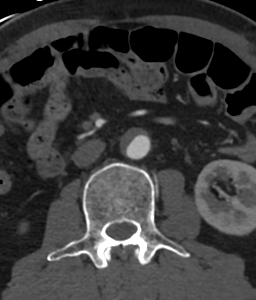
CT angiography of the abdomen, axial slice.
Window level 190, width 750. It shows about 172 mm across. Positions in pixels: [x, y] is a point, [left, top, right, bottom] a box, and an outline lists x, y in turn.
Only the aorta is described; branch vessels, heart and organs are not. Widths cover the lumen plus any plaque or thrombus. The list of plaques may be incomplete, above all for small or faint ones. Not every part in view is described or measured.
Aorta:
Abdominal aorta [120, 128, 151, 158]: no aneurysm, dissection or stenosis, about 21 mm across. Contrast-filled lumen: outline [139, 135, 147, 137, 149, 140, 149, 148, 141, 157, 132, 158, 127, 155, 126, 151, 130, 143], along the left posterior wall. Non-calcified plaque or thrombus: outline [133, 128, 145, 131, 148, 136, 142, 134, 136, 135, 127, 146, 124, 153, 120, 145, 121, 138, 126, 131], on the right anterior side, about 50 HU.
Summary:
No aneurysm, dissection or stenosis here. Non-calcified plaque or thrombus.